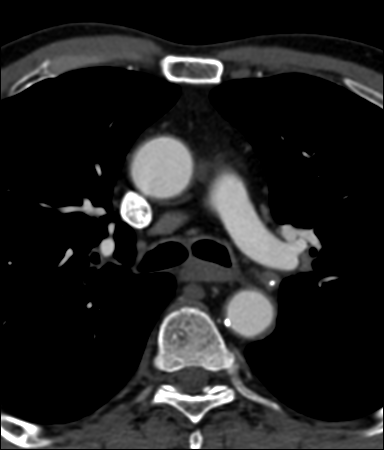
Transverse CT angiogram image through the chest.
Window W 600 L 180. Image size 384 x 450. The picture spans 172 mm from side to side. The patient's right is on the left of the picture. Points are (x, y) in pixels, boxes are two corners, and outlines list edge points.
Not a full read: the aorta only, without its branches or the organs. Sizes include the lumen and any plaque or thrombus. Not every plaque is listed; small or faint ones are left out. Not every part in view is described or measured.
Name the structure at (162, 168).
Contrast-filled lumen of the ascending aorta.
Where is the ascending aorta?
(128, 134)-(195, 201).
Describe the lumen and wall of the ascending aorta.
Contrast-filled lumen: near 290 HU.
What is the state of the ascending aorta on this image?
Not aneurysmal, dissected or narrowed.
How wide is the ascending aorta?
Measuring 32 by 30 mm.
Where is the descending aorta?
(224, 287)-(276, 339).
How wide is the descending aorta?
Measuring 24 by 24 mm.
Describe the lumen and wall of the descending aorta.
Contrast-filled lumen: about 280 HU.
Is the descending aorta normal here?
Not aneurysmal, dissected or narrowed.